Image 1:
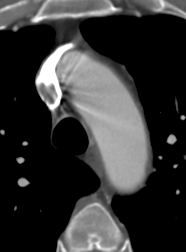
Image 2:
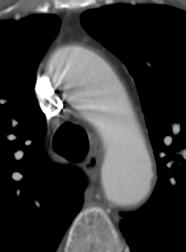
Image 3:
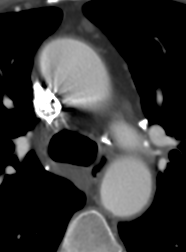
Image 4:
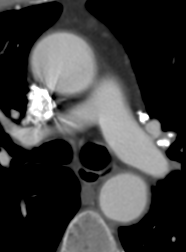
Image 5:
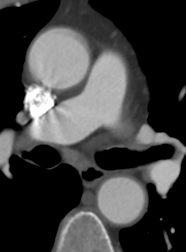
CT angiography of the aorta, axial stack going downward.
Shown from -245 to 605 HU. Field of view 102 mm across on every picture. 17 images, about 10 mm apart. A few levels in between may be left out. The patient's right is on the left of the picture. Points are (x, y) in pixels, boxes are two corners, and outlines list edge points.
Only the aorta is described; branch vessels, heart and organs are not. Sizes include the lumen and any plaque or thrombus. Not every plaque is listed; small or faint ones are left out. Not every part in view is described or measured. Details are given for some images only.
Image 5. Ascending aorta (29, 28)-(88, 88): no aneurysm, dissection or stenosis, 34 x 30 mm. Descending aorta (99, 178)-(143, 222): no aneurysm, dissection or stenosis, 25 x 25 mm.
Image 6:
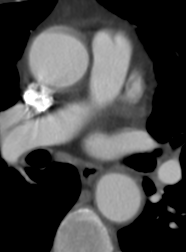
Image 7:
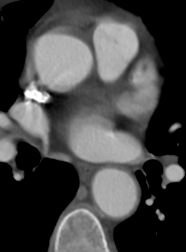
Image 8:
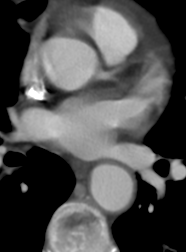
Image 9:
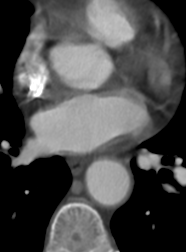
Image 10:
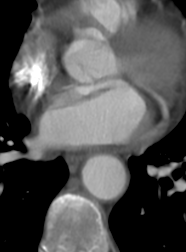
Image 7. Proximal ascending aorta (34, 33)-(92, 88): no aneurysm, dissection or stenosis, diameter about 31 mm. Descending aorta (93, 169)-(135, 216): no aneurysm, dissection or stenosis, 28 x 23 mm.
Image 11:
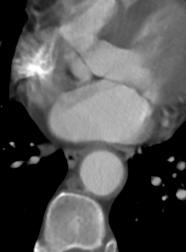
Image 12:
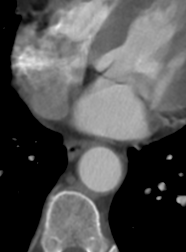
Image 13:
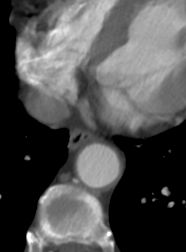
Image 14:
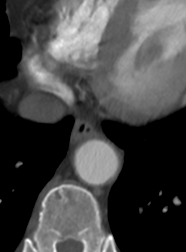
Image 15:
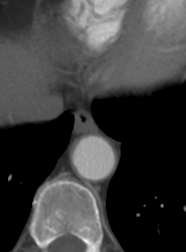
Image 13. Descending aorta (78, 145)-(118, 188): not aneurysmal, dissected or narrowed, measuring 25 by 23 mm.
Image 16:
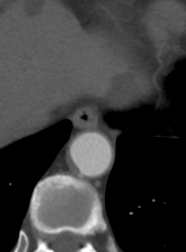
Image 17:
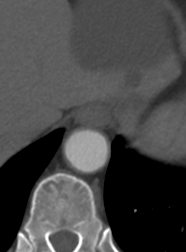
Image 16. Descending aorta (67, 133)-(110, 175): no aneurysm, dissection or stenosis, measuring 25 by 24 mm. Non-calcified plaque or thrombus: (71, 164), on the right side.
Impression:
Mild dilatation of the descending aorta, seen on image 3. No dissection or stenosis on these images. Atherosclerosis, with non-calcified plaque or thrombus.